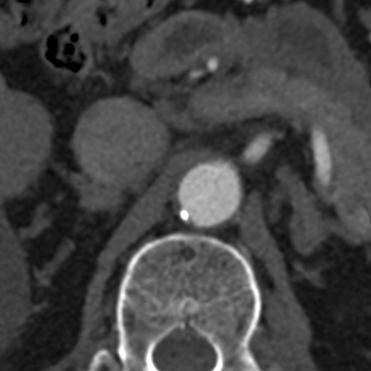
Transverse CT angiography image through the abdomen.
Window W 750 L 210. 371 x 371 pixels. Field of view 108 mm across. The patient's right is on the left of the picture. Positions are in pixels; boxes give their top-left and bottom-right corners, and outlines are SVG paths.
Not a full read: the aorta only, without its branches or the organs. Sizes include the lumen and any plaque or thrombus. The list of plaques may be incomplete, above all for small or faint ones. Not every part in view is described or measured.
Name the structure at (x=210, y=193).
Contrast-filled lumen of the abdominal aorta.
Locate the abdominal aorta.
x1=178 y1=162 x2=239 y2=226.
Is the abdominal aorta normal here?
Not aneurysmal, dissected or narrowed.
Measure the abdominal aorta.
20 x 18 mm.
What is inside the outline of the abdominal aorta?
Contrast-filled lumen: near 340 HU. Wall calcification: (x=184, y=215), on the right posterior side.